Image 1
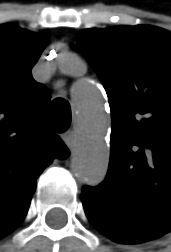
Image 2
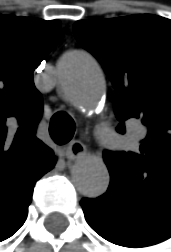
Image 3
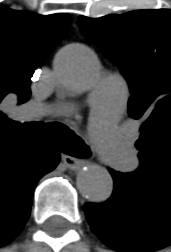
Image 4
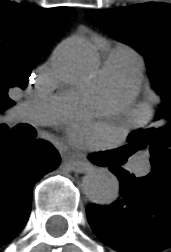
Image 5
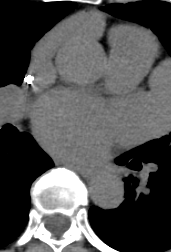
Axial CT series of the aorta from top to bottom.
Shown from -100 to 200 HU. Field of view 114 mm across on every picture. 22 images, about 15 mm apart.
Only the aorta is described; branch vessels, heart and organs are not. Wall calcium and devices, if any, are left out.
Images 1 to 5: ascending aorta, aortic arch and descending aorta.
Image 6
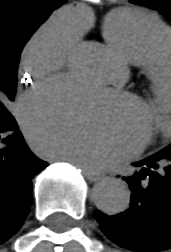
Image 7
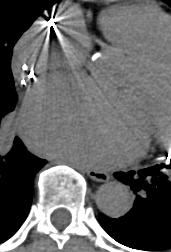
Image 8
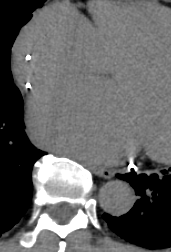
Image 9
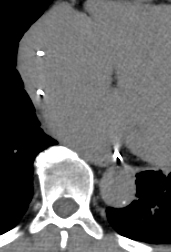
Images 6-9 pass through the proximal ascending aorta and descending aorta.
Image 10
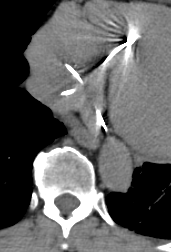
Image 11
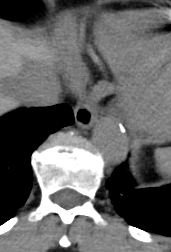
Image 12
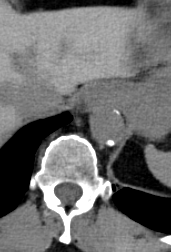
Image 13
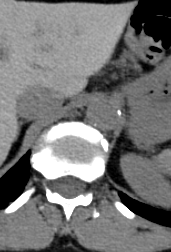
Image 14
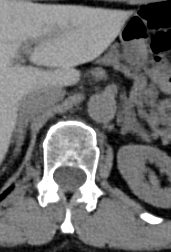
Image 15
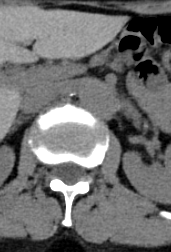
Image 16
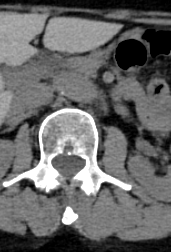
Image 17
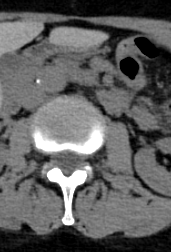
Images 15 to 17: abdominal aorta.
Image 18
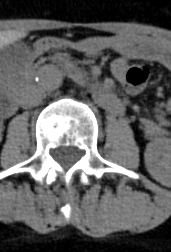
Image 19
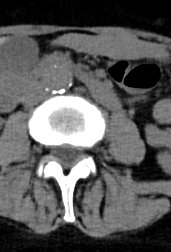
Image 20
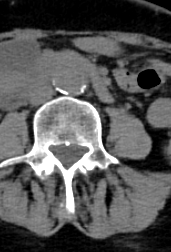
Images 18-20 pass through the abdominal aorta.
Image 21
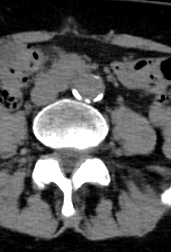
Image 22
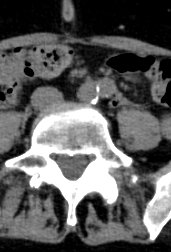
Images 21-22 pass through the abdominal aorta and aortic bifurcation.
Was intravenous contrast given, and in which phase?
Non-contrast CT. The aortic blood measures about 40 HU.
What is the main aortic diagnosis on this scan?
No aortic aneurysm.